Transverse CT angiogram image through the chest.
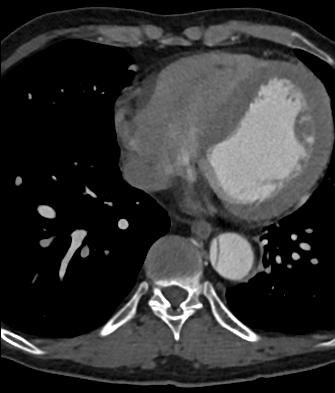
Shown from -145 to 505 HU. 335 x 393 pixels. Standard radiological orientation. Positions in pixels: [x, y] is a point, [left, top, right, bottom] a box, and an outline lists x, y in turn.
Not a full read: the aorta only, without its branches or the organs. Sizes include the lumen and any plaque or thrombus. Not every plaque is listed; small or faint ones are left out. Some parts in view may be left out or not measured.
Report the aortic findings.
Descending aorta [206, 232, 252, 281]: dissection, with two lumens. True lumen: outline [213, 239, 216, 245, 216, 261, 214, 267, 207, 258], on the right side. False lumen: [234, 256], about 290 HU.